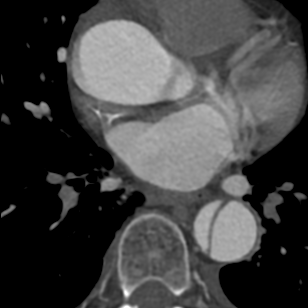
Axial CT angiogram image of the chest.
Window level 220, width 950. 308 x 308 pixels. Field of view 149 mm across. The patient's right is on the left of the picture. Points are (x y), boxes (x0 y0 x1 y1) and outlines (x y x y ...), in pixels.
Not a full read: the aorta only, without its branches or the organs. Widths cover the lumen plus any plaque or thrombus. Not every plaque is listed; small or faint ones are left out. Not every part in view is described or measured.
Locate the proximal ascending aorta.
(72 20 168 104).
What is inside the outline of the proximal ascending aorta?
Patent lumen: about 390 HU.
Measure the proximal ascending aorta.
About 44 mm across.
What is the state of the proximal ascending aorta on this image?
Mildly dilated; no dissection or stenosis.
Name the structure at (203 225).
True lumen of the descending aorta.
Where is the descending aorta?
(194 201 256 260).
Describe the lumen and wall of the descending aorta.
True lumen: (203 225), along the right wall, near 370 HU. False lumen: outline (231 201 239 202 253 216 256 226 255 241 252 248 240 258 217 260 210 256 210 248 206 244 212 238 212 230 220 210), on the left side, near 370 HU.
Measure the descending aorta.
About 30 mm across.
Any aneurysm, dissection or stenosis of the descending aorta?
Dissection.
The ascending aorta is spared here and on the rest of the scan: Stanford type B.